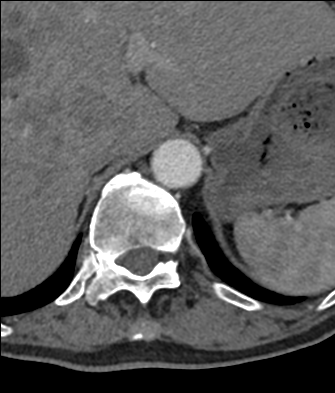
CT angiogram of the aorta, axial slice.
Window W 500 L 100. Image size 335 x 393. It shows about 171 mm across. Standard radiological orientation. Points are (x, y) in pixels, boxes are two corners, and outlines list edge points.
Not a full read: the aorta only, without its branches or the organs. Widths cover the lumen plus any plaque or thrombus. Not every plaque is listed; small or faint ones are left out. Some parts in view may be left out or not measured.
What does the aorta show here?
Aorta (153, 140)-(201, 186): no aneurysm, dissection or stenosis, measuring 25 by 24 mm. Lumen: near 210 HU.